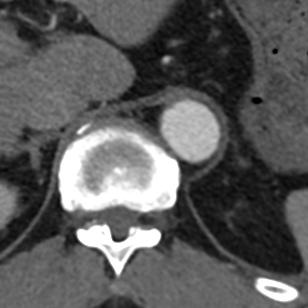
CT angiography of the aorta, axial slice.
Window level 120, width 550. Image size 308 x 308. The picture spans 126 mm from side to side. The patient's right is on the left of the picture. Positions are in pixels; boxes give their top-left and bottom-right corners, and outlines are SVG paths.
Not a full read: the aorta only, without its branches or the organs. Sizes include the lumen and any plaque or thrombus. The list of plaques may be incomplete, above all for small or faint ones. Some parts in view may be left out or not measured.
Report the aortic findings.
Aorta: outline M182 102L202 105L217 125L214 149L203 158L187 159L164 136V113Z
- finding: single lumen, without aneurysm or stenosis
- size: 25 x 21 mm